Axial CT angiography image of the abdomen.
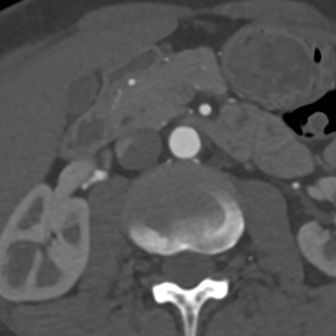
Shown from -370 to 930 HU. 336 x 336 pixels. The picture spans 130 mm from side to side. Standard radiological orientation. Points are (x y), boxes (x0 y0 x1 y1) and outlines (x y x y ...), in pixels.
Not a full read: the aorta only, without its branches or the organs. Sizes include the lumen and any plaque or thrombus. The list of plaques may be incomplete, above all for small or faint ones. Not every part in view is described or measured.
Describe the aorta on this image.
Abdominal aorta (170 129 199 155): no aneurysm, dissection or stenosis, diameter about 11 mm.